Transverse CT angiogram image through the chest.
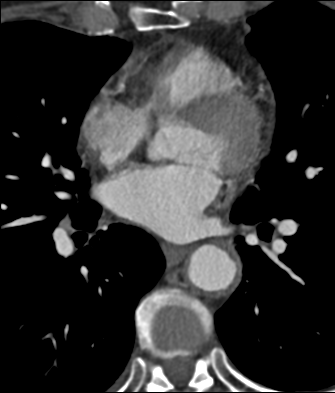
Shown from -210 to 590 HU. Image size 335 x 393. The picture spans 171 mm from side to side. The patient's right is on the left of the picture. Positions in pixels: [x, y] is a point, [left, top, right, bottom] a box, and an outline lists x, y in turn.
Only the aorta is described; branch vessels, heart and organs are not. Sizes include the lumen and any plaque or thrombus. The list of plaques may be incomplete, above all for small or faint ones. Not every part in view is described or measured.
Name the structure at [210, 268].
Patent lumen of the descending aorta.
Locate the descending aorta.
[186, 244, 239, 296].
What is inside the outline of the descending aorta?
Patent lumen: outline [204, 245, 214, 246, 225, 252, 235, 266, 232, 279, 227, 284, 220, 285, 218, 289, 206, 290, 196, 285, 190, 278, 191, 257], about 340 HU. Non-calcified plaque or thrombus: outline [198, 287, 216, 292, 222, 289, 225, 294, 202, 295, 196, 291], along the posterior wall; [231, 255], along the left anterior wall; [235, 280], on the left posterior side.
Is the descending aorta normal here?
No aneurysm, dissection or stenosis.
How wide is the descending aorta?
Measuring 28 by 27 mm.